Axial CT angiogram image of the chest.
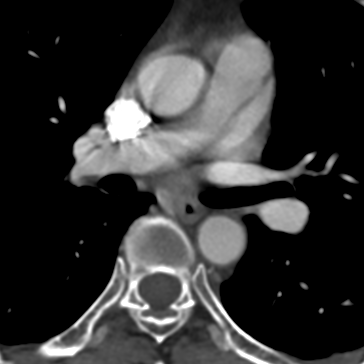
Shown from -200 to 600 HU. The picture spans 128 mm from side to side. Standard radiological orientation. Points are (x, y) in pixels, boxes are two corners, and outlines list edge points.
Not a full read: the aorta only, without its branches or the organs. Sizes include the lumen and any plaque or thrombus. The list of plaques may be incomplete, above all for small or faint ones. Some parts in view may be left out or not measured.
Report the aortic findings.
Ascending aorta (137, 52)-(203, 116): normal, 24 x 23 mm.
Descending thoracic aorta (198, 216)-(243, 262): unremarkable, diameter about 17 mm. Contrast-filled lumen: about 290 HU.